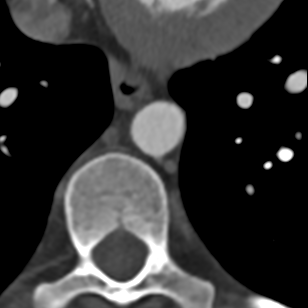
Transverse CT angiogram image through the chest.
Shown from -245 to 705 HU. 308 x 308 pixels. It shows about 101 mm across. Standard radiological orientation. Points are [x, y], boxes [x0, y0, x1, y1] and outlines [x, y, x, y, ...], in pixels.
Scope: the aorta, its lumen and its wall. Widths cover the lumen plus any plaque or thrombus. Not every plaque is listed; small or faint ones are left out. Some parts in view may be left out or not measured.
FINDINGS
Descending aorta [132, 102, 182, 154]: normal, diameter about 17 mm. Lumen: about 390 HU.
Conclusion:
Normal aorta here.